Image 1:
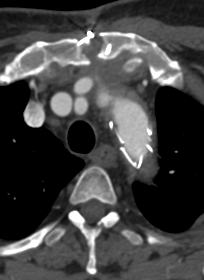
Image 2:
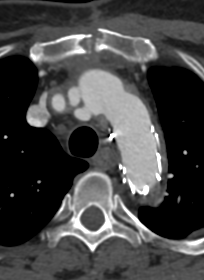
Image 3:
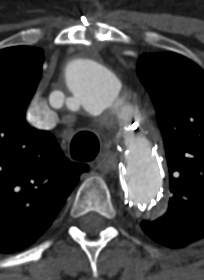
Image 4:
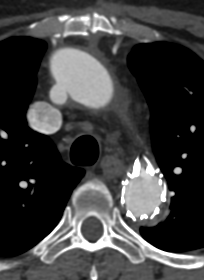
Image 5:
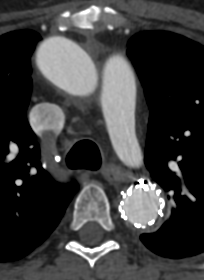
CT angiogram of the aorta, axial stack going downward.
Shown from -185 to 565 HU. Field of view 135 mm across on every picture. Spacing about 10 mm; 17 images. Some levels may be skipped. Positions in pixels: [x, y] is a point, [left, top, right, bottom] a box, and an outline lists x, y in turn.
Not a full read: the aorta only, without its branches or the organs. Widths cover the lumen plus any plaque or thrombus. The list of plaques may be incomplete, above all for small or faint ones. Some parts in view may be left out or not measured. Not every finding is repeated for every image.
Image 2. Aortic arch outline [90, 69, 106, 71, 123, 82, 133, 84, 156, 119, 166, 156, 166, 190, 163, 198, 156, 203, 142, 203, 136, 200, 127, 188, 127, 182, 122, 175, 113, 133, 96, 119, 88, 118, 84, 114, 77, 86, 79, 78]: no dissection or stenosis seen; the true width is hard to judge on this cut, cut lengthwise, about 33 mm wide. Contrast-filled lumen: [107, 96]. Non-calcified wall material: [134, 90]; [157, 192].
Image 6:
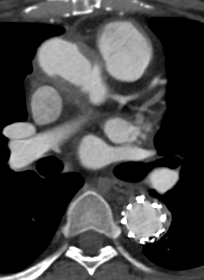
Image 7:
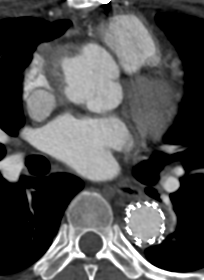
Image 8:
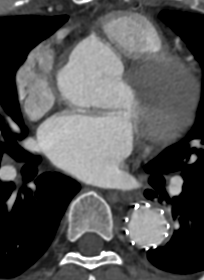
Image 8. Descending thoracic aorta outline [153, 204, 159, 204, 167, 209, 171, 216, 171, 231, 167, 238, 157, 245, 142, 247, 131, 241, 130, 234, 127, 230, 126, 219, 139, 207]: not aneurysmal, dissected or narrowed, diameter about 30 mm. Contrast-filled lumen: [146, 228]. Non-calcified wall material: [166, 212], on the left anterior side. Bright stent struts ring the lumen.
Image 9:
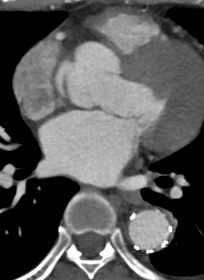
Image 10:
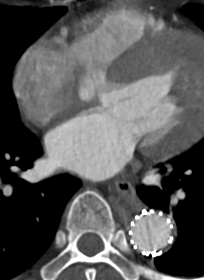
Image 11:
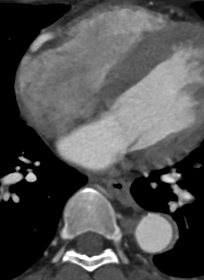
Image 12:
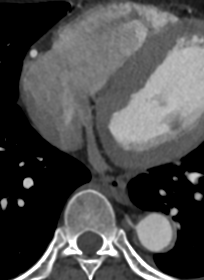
Image 11. Descending thoracic aorta outline [152, 213, 164, 213, 168, 215, 176, 225, 176, 237, 174, 241, 168, 247, 158, 251, 144, 250, 136, 237, 136, 228, 140, 221]: no aneurysm, dissection or stenosis, measuring 28 by 26 mm. Non-calcified wall material: [173, 225], along the left anterior wall.
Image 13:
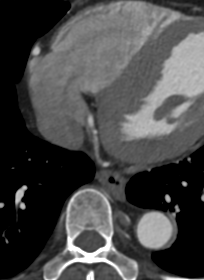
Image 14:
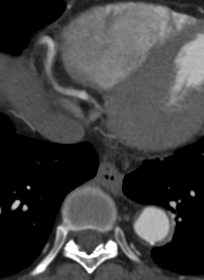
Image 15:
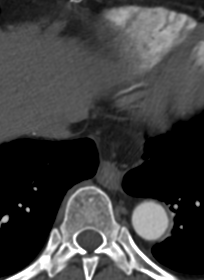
Image 15. Descending thoracic aorta outline [145, 202, 154, 202, 160, 205, 167, 218, 166, 228, 154, 239, 146, 239, 141, 236, 132, 223, 135, 209]: not aneurysmal, dissected or narrowed, 25 x 24 mm.
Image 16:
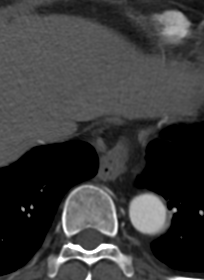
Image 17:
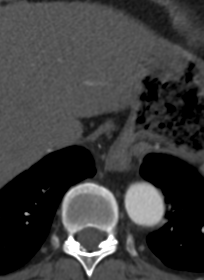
Image 16. Descending thoracic aorta outline [143, 194, 152, 194, 157, 197, 165, 208, 163, 225, 153, 233, 140, 231, 131, 221, 130, 205, 135, 197]: not aneurysmal, dissected or narrowed, diameter about 25 mm.
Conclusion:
Mild dilatation of the descending thoracic aorta, seen on image 5. Borderline calibre of the proximal ascending aorta, seen on image 7. No dissection or stenosis on these images. Atherosclerosis, with non-calcified plaque or thrombus.